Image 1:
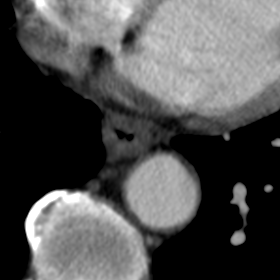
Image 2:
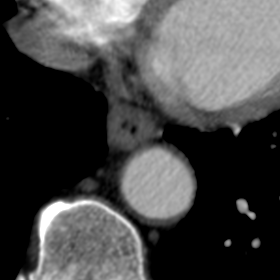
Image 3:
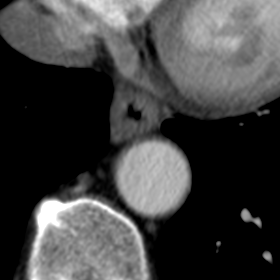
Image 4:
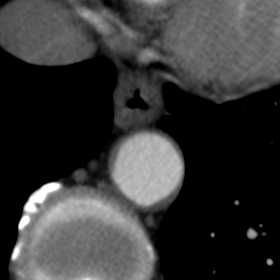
Axial CT angiography series of the aorta from top to bottom.
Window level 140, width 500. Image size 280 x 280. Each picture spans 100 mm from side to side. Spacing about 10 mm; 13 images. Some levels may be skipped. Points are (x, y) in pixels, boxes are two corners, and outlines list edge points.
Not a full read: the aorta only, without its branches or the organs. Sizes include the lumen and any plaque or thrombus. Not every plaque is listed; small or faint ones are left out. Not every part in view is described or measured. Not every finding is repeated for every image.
Image 2. Descending aorta outline (154, 148) (161, 148) (178, 160) (188, 171) (192, 183) (188, 205) (167, 217) (150, 217) (138, 211) (123, 190) (127, 167) (136, 156): single lumen, without aneurysm or stenosis, 26 x 23 mm.
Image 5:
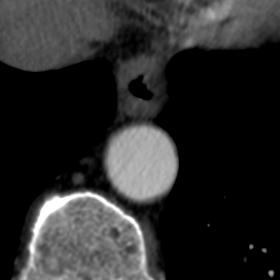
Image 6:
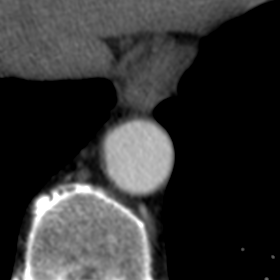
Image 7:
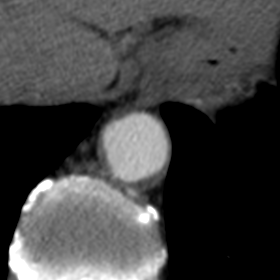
Image 5. Descending aorta outline (133, 128) (152, 128) (160, 132) (169, 141) (175, 157) (171, 183) (162, 192) (148, 198) (133, 198) (125, 194) (110, 177) (108, 168) (112, 143) (125, 130): single lumen, without aneurysm or stenosis, 26 x 24 mm.
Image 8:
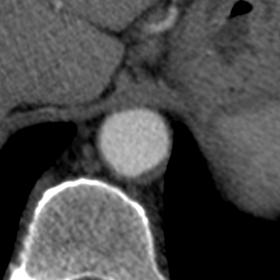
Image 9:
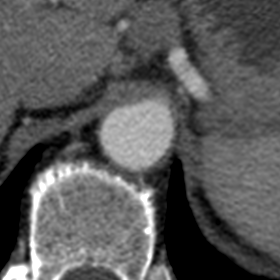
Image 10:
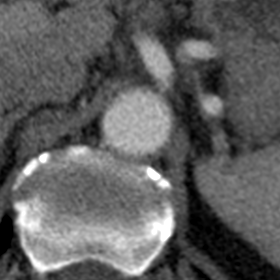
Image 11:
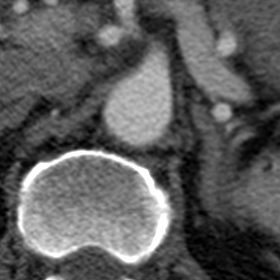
Image 8. Aorta outline (127, 111) (148, 111) (156, 115) (167, 135) (165, 155) (138, 174) (118, 172) (104, 156) (101, 147) (102, 127) (116, 113): not aneurysmal, dissected or narrowed, diameter about 24 mm.
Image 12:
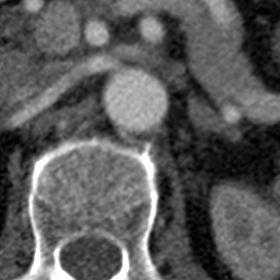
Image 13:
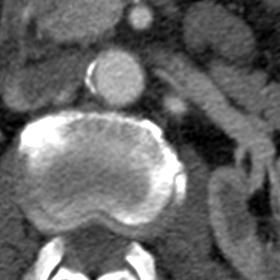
Image 13. Abdominal aorta outline (101, 53) (114, 53) (139, 66) (141, 89) (131, 101) (110, 102) (86, 87) (84, 66): single lumen, without aneurysm or stenosis, short axis about 17 mm (oblique cut). Lumen: (119, 80).
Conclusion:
No aneurysm, dissection or stenosis on these images.